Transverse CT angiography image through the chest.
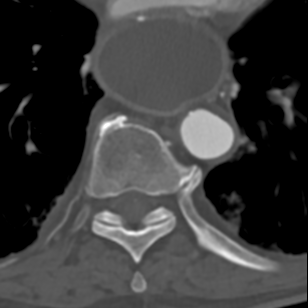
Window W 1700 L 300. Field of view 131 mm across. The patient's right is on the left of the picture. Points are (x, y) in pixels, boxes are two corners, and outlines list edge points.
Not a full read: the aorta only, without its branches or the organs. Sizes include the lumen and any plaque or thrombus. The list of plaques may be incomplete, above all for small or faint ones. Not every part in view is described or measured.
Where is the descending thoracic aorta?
Outline (190, 109) (207, 110) (231, 126) (233, 142) (224, 154) (214, 158) (199, 158) (186, 148) (180, 136) (180, 125).
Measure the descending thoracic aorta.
24 x 20 mm.
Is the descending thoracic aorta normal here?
No aneurysm, dissection or stenosis.
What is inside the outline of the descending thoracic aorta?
Lumen: near 670 HU.